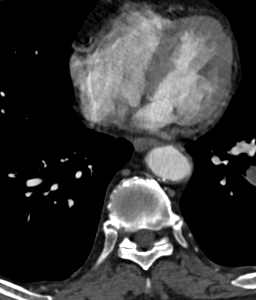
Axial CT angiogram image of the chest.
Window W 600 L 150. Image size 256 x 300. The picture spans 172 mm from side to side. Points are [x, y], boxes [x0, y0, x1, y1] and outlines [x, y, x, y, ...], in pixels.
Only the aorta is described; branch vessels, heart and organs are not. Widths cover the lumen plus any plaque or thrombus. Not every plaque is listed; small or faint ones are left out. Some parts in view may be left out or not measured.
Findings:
Descending aorta [148, 146, 193, 184]: not aneurysmal, dissected or narrowed, about 26 mm wide, cut at a slant. Contrast-filled lumen: outline [166, 146, 171, 146, 186, 159, 189, 170, 180, 178, 173, 180, 165, 176, 162, 177, 156, 174, 149, 166, 148, 157, 150, 153, 156, 148]. Non-calcified wall material: outline [175, 146, 184, 148, 191, 155, 193, 170, 191, 175, 184, 182, 169, 184, 165, 182, 166, 179, 173, 181, 180, 179, 190, 170, 187, 159, 174, 147], along the left wall.
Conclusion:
No aneurysm, dissection or stenosis here. Atherosclerosis, with non-calcified plaque or thrombus.